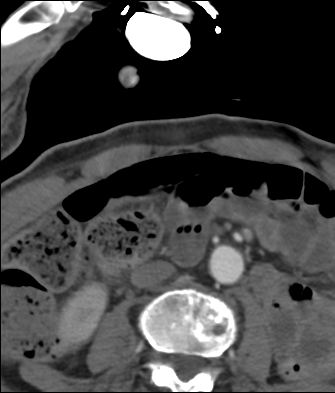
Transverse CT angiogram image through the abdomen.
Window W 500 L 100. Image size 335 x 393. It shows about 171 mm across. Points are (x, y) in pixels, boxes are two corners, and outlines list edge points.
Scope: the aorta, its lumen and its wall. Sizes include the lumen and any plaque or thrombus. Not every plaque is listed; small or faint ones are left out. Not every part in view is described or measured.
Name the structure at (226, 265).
Lumen of the abdominal aorta.
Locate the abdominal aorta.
(211, 246)-(243, 282).
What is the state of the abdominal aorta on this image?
Single lumen, without aneurysm or stenosis.
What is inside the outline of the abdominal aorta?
Lumen: near 210 HU.
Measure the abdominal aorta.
19 x 17 mm.